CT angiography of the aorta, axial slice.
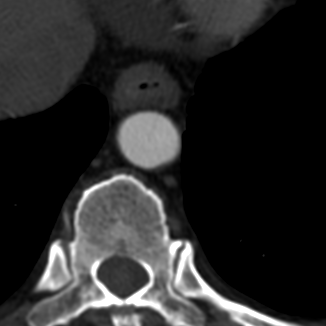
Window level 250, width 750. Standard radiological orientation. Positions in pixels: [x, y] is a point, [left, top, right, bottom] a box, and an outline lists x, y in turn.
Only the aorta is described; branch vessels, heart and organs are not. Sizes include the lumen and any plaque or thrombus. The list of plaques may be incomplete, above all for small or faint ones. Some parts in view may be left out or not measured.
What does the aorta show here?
[{"segment": "aorta", "location": "[120, 113, 176, 167]", "finding": "not aneurysmal, dissected or narrowed"}]